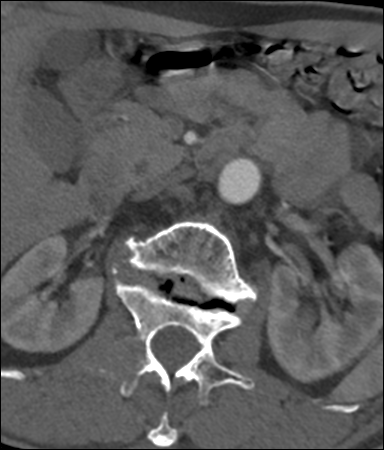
Transverse CT angiogram image through the abdomen.
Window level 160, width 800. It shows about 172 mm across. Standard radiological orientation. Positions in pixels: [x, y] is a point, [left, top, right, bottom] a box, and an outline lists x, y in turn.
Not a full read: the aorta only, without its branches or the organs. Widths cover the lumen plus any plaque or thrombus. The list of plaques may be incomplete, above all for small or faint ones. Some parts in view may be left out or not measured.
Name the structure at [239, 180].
Contrast-filled lumen of the abdominal aorta.
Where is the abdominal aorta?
Outline [233, 159, 249, 159, 260, 174, 255, 193, 239, 203, 223, 198, 219, 191, 219, 176, 224, 166].
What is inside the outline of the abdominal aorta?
Contrast-filled lumen: about 280 HU.
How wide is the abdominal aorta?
Measuring 21 by 18 mm.
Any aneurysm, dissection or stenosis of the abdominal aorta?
Single lumen, without aneurysm or stenosis.